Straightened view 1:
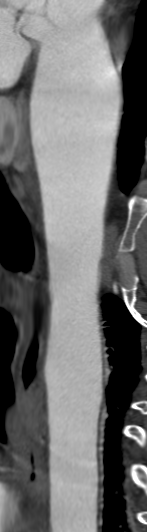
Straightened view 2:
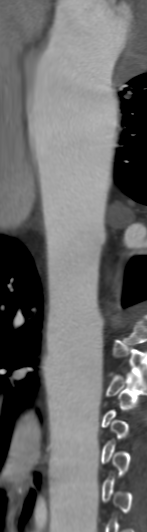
Straightened (curved planar) CT angiogram reformats of the aorta in two planes at right angles.
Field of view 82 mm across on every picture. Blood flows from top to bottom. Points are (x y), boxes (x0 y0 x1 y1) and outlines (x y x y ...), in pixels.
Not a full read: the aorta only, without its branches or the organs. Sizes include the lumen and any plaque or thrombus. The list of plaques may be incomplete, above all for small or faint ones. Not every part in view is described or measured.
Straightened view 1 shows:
Ascending aorta: (30 0 119 214)
- finding: aneurysmal dilatation
- size: greatest width here about 49 mm
Aorta from the ascending part to the descending thoracic part: (42 201 103 531)
- finding: mildly dilated in the descending part
- size: up to about 31 mm wide on this picture
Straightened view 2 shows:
Ascending aorta: (28 0 117 216)
- finding: aneurysm
- size: greatest width here about 49 mm
Aorta from the ascending part to the descending thoracic part: (42 197 104 531)
- finding: mildly dilated in the descending part
- size: up to about 31 mm wide on this picture
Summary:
Aneurysm of the ascending aorta. Mild dilatation of the descending thoracic aorta.